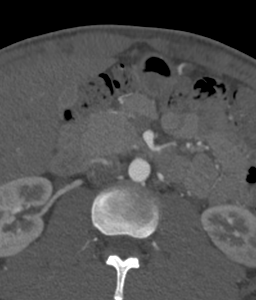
CT angiogram of the abdomen, axial slice.
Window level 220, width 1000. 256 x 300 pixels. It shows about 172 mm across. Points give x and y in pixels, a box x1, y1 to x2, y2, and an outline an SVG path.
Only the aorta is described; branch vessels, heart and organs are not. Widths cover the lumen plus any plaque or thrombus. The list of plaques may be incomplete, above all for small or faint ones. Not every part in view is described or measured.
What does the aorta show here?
Abdominal aorta x1=129 y1=158 x2=149 y2=181: unremarkable, about 15 mm across.